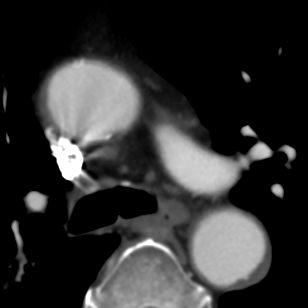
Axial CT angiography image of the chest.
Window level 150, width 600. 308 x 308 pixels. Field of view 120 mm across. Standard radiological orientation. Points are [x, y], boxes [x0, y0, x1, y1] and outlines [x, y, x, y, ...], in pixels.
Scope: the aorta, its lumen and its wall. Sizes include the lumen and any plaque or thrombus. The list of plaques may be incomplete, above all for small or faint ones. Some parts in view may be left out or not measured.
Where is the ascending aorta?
[48, 61, 136, 144].
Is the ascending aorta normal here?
Single lumen, without aneurysm or stenosis.
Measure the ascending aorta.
Diameter about 33 mm.
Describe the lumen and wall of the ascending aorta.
Contrast-filled lumen: near 270 HU.
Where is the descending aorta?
[190, 208, 268, 286].
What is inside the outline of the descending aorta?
Contrast-filled lumen: about 280 HU. Non-calcified wall material: outline [265, 237, 268, 239, 265, 268, 250, 283, 234, 286, 239, 278, 246, 278, 261, 261, 266, 246], on the left posterior side, about 50 HU.
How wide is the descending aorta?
Diameter about 31 mm.
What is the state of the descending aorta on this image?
Mildly dilated; no dissection or stenosis.